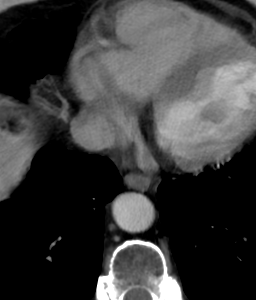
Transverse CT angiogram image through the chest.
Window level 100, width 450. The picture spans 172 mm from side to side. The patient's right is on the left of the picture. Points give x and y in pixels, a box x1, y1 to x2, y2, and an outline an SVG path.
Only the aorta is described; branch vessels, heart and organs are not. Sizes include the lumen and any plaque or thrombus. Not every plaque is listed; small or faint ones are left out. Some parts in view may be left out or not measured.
FINDINGS
Descending thoracic aorta x1=113 y1=194 x2=152 y2=230: single lumen, without aneurysm or stenosis, diameter about 26 mm.
Summary:
No aneurysm, dissection or stenosis here.